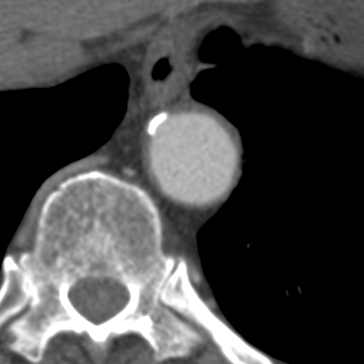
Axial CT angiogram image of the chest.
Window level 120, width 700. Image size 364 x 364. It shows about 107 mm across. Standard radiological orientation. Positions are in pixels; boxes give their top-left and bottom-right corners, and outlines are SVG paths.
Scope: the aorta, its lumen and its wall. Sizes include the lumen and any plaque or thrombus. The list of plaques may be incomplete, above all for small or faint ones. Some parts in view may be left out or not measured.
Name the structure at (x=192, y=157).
Patent lumen of the descending aorta.
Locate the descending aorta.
Outline M161 112L209 116L228 135L235 151L230 181L207 202L173 197L156 178L147 122Z.
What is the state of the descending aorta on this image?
Single lumen, without aneurysm or stenosis.
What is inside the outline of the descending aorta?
Patent lumen: near 260 HU. Wall calcification: (x=154, y=123), on the right anterior side.
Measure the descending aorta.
29 x 24 mm.